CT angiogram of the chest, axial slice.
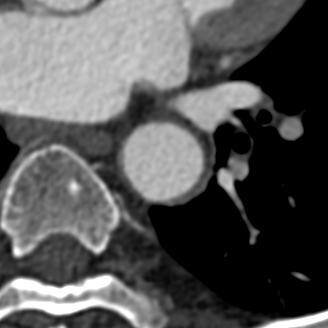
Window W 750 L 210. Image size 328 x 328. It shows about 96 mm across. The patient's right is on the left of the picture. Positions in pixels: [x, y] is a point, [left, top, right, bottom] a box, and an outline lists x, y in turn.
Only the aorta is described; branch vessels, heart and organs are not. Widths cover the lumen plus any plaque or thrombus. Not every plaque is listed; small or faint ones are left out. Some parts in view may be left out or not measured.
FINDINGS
Descending aorta [122, 123, 202, 200]: single lumen, without aneurysm or stenosis, 24 x 22 mm.
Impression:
No aneurysm, dissection or stenosis here.